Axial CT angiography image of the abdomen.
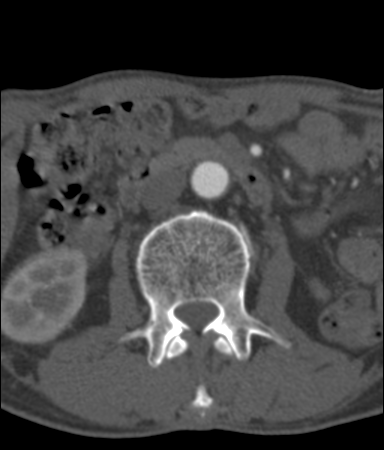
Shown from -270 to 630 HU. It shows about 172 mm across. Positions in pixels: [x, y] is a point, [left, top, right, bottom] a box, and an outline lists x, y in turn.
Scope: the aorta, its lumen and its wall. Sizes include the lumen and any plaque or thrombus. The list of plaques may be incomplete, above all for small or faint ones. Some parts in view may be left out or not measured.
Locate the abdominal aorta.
[189, 155, 234, 200].
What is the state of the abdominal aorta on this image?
No aneurysm, dissection or stenosis.
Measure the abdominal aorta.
21 x 20 mm.
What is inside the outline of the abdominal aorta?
Contrast-filled lumen: outline [204, 162, 221, 165, 227, 173, 224, 189, 210, 197, 198, 194, 192, 183, 195, 168]. Non-calcified wall material: [221, 161], on the left anterior side, about 60 HU.